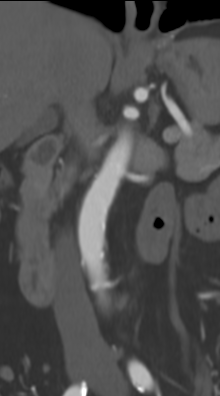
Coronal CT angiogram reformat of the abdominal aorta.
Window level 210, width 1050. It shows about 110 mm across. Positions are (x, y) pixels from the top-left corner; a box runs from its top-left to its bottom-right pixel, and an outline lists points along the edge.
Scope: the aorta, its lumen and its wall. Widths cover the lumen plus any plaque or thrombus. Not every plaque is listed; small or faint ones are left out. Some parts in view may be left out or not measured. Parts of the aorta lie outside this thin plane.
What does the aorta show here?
Abdominal aorta outline (120, 138) (129, 140) (129, 154) (125, 165) (126, 176) (120, 177) (105, 215) (102, 246) (106, 249) (105, 266) (102, 273) (106, 275) (106, 284) (105, 287) (94, 287) (90, 271) (87, 265) (83, 264) (79, 244) (79, 218) (87, 193) (101, 171) (107, 156): single lumen, without aneurysm or stenosis, greatest width here about 13 mm.